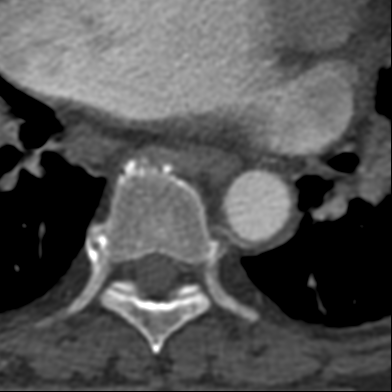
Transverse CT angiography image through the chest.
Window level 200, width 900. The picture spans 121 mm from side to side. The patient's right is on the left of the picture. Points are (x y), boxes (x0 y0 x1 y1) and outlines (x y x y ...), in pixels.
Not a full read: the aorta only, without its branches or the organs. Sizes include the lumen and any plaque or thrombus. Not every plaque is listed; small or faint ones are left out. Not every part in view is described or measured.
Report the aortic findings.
Descending thoracic aorta (225 171 291 242): not aneurysmal, dissected or narrowed, diameter about 22 mm.